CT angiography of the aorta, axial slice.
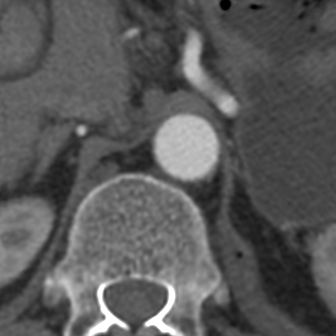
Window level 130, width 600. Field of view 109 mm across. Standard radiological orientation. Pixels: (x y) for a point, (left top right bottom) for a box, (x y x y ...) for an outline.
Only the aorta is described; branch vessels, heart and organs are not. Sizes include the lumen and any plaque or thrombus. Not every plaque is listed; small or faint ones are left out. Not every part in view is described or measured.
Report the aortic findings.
[{"segment": "aorta", "location": "outline (176 116 199 118 214 133 216 158 201 175 174 175 157 158 159 129)", "finding": "not aneurysmal, dissected or narrowed", "size": "21 x 20 mm"}]